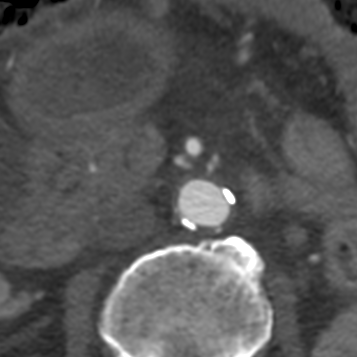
Axial CT angiogram image of the abdomen.
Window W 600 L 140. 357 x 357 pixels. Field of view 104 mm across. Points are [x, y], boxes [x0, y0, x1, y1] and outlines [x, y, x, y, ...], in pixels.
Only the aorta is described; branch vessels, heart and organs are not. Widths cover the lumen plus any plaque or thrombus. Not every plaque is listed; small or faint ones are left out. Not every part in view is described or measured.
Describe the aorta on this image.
Abdominal aorta: outline [196, 169, 217, 171, 236, 188, 233, 216, 216, 235, 184, 230, 170, 209, 175, 183]
- finding: single lumen, without aneurysm or stenosis
- size: about 20 mm across
- contrast-filled lumen: outline [197, 179, 222, 187, 230, 203, 222, 225, 194, 226, 181, 218, 177, 209, 179, 190, 189, 180], near 280 HU
- non-calcified plaque or thrombus: [204, 230], on the posterior side; outline [196, 169, 215, 171, 215, 182, 189, 179, 178, 190, 179, 214, 174, 217, 170, 209, 172, 188, 185, 173], along the right anterior wall
- wall calcification: [186, 222], on the right posterior side; [230, 197], along the left anterior wall